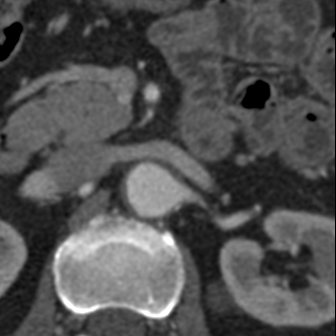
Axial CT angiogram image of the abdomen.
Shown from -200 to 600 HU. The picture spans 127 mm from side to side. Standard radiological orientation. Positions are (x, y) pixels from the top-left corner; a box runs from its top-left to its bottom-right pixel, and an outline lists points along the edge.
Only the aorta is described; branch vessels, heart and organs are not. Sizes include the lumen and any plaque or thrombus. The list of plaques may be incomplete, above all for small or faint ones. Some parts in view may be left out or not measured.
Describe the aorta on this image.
Abdominal aorta (121, 163)-(182, 217): single lumen, without aneurysm or stenosis, measuring 24 by 20 mm.